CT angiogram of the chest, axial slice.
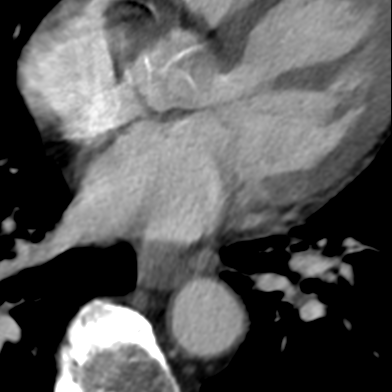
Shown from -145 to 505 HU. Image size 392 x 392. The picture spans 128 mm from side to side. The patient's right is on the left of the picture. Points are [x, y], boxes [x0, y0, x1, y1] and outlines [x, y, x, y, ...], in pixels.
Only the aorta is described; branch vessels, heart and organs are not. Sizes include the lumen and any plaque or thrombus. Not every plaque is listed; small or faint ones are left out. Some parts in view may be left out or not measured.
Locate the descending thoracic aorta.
[168, 281, 247, 360].
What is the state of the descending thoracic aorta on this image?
No aneurysm, dissection or stenosis.
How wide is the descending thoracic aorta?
Measuring 26 by 26 mm.
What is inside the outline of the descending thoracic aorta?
Patent lumen: [197, 315], near 250 HU. Non-calcified plaque or thrombus: [240, 311], on the left side, about 80 HU.